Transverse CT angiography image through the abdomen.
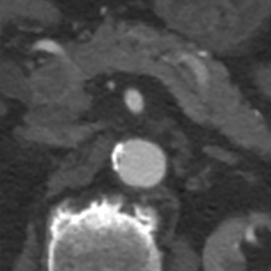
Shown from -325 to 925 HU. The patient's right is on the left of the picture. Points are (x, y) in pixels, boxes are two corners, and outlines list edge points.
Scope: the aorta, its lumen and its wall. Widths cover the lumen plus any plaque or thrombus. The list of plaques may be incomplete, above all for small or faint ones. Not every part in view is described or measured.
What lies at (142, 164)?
Patent lumen of the abdominal aorta.
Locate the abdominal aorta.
Outline (137, 139) (155, 146) (163, 156) (163, 174) (146, 187) (129, 184) (111, 168) (108, 156) (118, 142) (125, 144).
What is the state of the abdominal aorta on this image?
Single lumen, without aneurysm or stenosis.
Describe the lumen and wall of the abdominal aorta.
Patent lumen: near 500 HU. Wall calcification: (118, 148), on the right side.